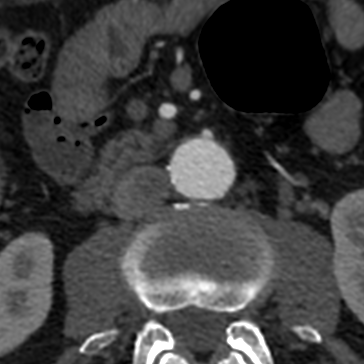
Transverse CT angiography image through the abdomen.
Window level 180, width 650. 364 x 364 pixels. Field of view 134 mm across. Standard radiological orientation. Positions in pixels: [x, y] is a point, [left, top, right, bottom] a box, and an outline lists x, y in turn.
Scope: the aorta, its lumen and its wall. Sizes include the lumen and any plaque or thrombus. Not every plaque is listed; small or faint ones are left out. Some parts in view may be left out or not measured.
Aorta:
Abdominal aorta [169, 140, 232, 197]: single lumen, without aneurysm or stenosis, diameter about 22 mm. Contrast-filled lumen: about 300 HU.
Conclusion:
No aneurysm, dissection or stenosis here.